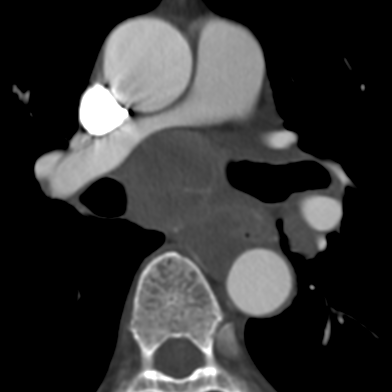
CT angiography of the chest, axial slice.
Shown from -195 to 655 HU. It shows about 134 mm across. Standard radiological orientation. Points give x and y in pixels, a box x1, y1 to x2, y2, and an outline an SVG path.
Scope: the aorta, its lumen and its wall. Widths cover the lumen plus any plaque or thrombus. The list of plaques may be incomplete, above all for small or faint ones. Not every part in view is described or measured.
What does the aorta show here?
Ascending aorta x1=104 y1=18 x2=191 y2=109: not aneurysmal, dissected or narrowed, about 30 mm across. Lumen: about 390 HU.
Descending aorta x1=227 y1=250 x2=295 y2=315: not aneurysmal, dissected or narrowed, measuring 23 by 22 mm. Lumen: about 380 HU.